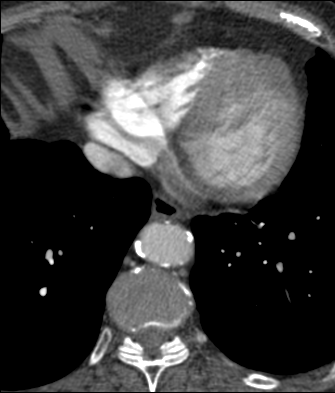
Transverse CT angiography image through the chest.
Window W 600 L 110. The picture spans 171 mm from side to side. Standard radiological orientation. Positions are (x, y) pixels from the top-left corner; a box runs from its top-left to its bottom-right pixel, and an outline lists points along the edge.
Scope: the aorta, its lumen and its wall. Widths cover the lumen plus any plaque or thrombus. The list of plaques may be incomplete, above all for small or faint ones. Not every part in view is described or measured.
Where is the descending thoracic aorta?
Outline (159, 221) (169, 221) (186, 229) (192, 235) (193, 244) (189, 261) (184, 266) (177, 269) (163, 268) (136, 253) (135, 241) (150, 225).
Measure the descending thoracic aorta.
About 24 mm wide, cut at a slant.
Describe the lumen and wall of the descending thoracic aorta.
Lumen: outline (154, 223) (177, 225) (184, 231) (184, 241) (189, 244) (190, 249) (186, 260) (174, 265) (169, 261) (159, 260) (156, 262) (148, 258) (140, 240) (144, 231), near 210 HU. Wall calcification: (138, 249), on the right side; (166, 264), along the posterior wall; (189, 234), along the left wall.
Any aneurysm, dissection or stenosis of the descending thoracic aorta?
Single lumen, without aneurysm or stenosis.